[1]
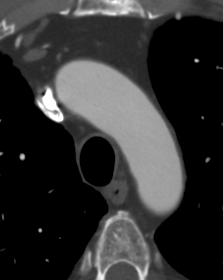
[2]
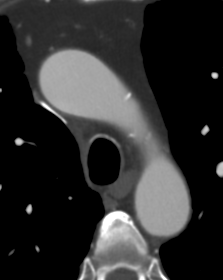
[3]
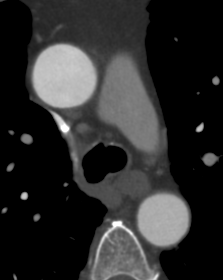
Consecutive axial CT images running from head to feet.
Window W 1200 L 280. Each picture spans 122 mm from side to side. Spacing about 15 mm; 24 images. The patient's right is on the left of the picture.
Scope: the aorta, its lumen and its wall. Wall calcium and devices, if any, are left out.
Images 1 to 3: ascending aorta, aortic arch and descending aorta.
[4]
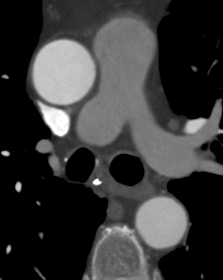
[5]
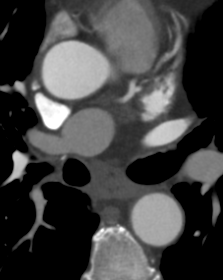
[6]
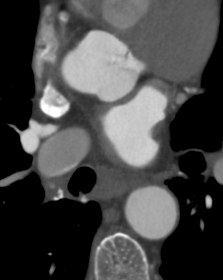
Images 4 to 6: ascending aorta and descending aorta.
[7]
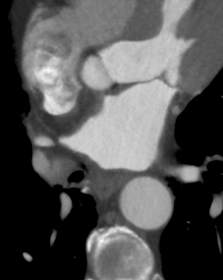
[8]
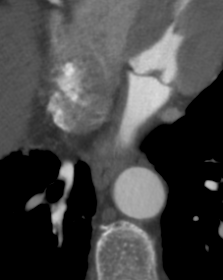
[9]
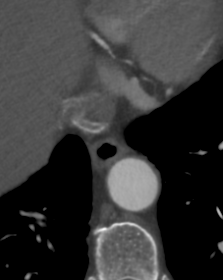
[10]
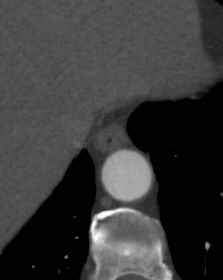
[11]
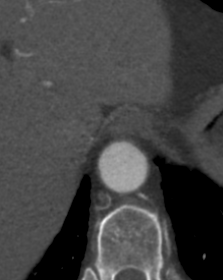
Images 7 to 11: proximal ascending aorta and descending aorta.
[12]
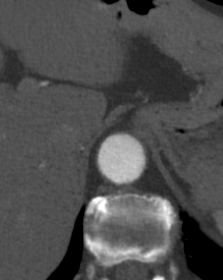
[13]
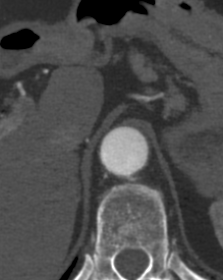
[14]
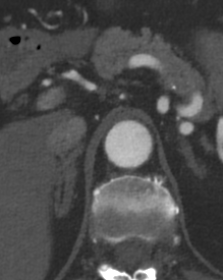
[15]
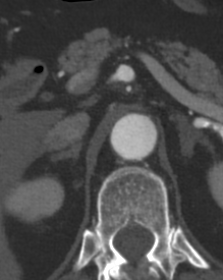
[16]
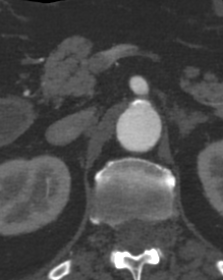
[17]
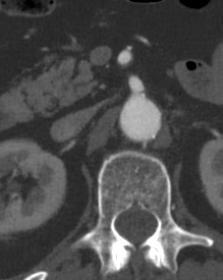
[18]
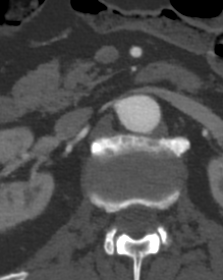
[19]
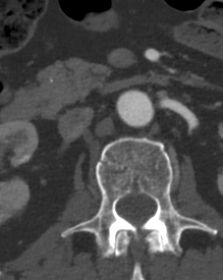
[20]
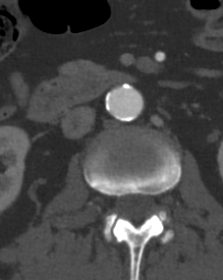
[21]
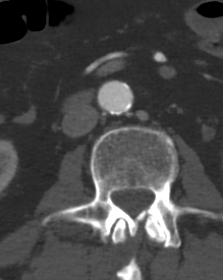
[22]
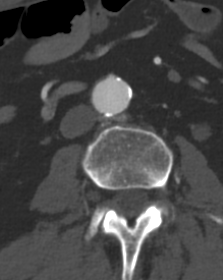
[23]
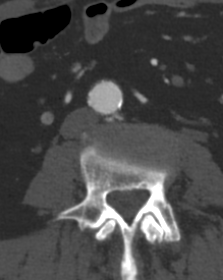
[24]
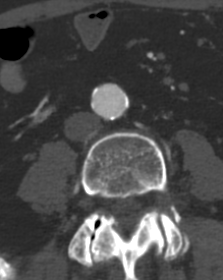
Images 22-24 pass through the abdominal aorta and aortic bifurcation.
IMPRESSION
Contrast-enhanced, arterial phase. The aortic blood measures about 490 HU. No aneurysm or dissection; normal aorta or age-related change in a patient over 70.